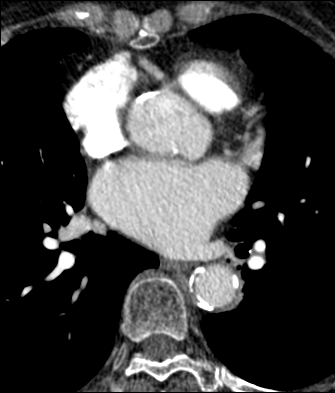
Transverse CT angiogram image through the chest.
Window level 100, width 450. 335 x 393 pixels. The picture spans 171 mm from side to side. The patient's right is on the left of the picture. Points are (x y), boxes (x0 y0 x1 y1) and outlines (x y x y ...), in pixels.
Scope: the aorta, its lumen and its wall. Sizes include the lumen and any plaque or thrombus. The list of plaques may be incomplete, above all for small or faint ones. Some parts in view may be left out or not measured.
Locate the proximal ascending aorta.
(128 92 210 156).
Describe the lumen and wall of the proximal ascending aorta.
Patent lumen: near 230 HU. Calcified plaque: (175 150), on the posterior side.
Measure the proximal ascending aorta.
Short axis about 32 mm (oblique cut).
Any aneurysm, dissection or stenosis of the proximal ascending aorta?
No dissection or stenosis seen; the true width is hard to judge on this cut.
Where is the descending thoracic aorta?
(187 265 241 311).
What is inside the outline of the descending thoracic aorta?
Patent lumen: outline (213 265 227 268 231 274 230 285 235 288 231 300 221 306 210 304 195 289 195 282 203 275 202 272), near 220 HU. Non-calcified wall material: (228 306), on the left posterior side. Calcified plaque: (198 270), on the right anterior side; (207 307), on the right posterior side; (236 283), along the left wall.
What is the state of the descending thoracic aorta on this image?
Single lumen, without aneurysm or stenosis.
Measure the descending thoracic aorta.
Measuring 28 by 24 mm.